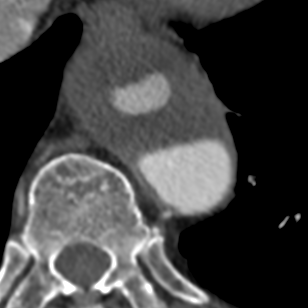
Transverse CT angiogram image through the chest.
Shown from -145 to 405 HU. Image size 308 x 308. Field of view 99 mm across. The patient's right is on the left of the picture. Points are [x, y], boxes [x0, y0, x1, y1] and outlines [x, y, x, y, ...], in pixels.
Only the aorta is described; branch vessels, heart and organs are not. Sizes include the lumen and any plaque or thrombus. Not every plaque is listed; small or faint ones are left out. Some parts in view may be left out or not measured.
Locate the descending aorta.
Outline [112, 43, 147, 43, 179, 56, 212, 100, 225, 138, 229, 183, 209, 207, 201, 211, 180, 211, 166, 203, 151, 186, 135, 180, 126, 171, 113, 146, 74, 109, 67, 94, 67, 78, 74, 62, 82, 54].
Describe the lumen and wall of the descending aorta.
True lumen: [192, 177], about 260 HU. False lumen: [135, 99], about 200 HU. Non-calcified plaque or thrombus: [177, 121].
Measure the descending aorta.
Seen along its length, about 35 mm in width.
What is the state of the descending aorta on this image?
Dissection.